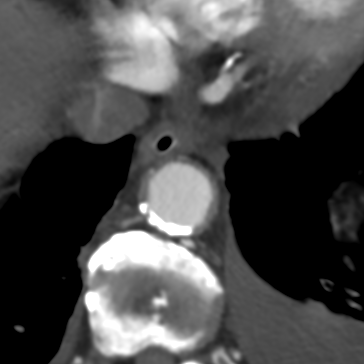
Transverse CT angiogram image through the aorta.
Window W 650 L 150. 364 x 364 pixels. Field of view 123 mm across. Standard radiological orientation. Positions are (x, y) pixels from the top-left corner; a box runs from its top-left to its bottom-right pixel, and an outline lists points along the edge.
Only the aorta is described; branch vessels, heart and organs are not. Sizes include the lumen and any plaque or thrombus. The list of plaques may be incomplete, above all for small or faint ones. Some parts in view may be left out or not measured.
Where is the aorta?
(139, 157)-(216, 235).
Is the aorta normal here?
Single lumen, without aneurysm or stenosis.
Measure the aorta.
27 x 25 mm.
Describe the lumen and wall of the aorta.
Patent lumen: (180, 193). Non-calcified plaque or thrombus: (144, 193), on the right side. Calcified plaque: (170, 229), along the right posterior wall.